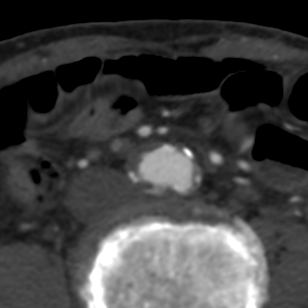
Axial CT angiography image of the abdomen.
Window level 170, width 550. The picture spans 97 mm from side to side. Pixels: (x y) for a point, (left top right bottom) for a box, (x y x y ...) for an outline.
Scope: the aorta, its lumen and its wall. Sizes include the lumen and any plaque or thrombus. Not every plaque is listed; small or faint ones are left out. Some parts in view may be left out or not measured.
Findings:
Abdominal aorta (130 142 197 199): non-enhancing thickening of the wall, measuring 22 by 18 mm. Contrast-filled lumen: outline (174 148 191 162 191 183 184 190 177 190 171 184 156 184 141 173 143 158 148 153), 50% of the cross-section. Wall thickening: (157 191), on the right posterior side, near 80 HU. Calcified plaque: (188 152), along the left anterior wall.
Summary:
Non-enhancing wall thickening of the abdominal aorta. Calcified plaque.